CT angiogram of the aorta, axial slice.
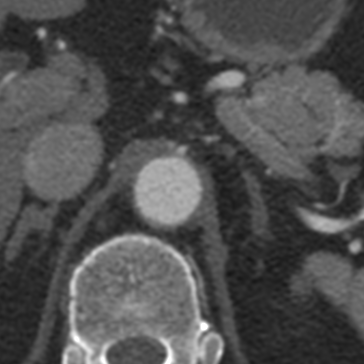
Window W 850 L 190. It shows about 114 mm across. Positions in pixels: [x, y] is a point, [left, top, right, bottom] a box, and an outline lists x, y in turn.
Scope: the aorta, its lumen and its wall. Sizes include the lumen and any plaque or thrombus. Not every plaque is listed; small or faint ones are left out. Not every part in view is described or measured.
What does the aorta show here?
Aorta: [138, 158, 197, 222]
- finding: no aneurysm, dissection or stenosis
- size: diameter about 20 mm
- contrast-filled lumen: about 320 HU